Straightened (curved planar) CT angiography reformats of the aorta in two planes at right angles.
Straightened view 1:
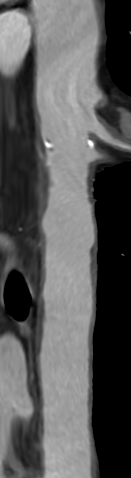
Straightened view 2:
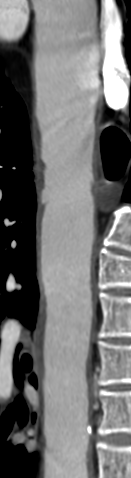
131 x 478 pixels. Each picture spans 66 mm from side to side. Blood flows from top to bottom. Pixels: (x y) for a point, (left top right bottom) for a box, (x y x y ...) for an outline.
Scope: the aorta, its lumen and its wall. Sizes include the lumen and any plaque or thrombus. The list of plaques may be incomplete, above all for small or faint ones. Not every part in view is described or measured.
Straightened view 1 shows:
Aorta from the ascending part to the descending thoracic part (27 0 100 477): mild dilatation in the descending part, up to about 31 mm wide on this picture. Non-calcified plaque or thrombus: outline (43 202 47 206 42 219 42 229 46 235 46 273 42 292 46 312 41 348 31 349 35 315 33 298 40 247 37 244 40 237 37 216); outline (39 383 42 385 44 403 43 437 39 432 37 412 40 402); outline (89 358 92 360 95 390 92 394 92 440 89 439 87 427). Wall calcification: (48 145).
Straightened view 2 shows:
Aorta from the ascending part to the descending thoracic part (30 0 102 477): wider than usual in the descending part, greatest width here about 32 mm. Non-calcified plaque or thrombus: (41 325); (93 288). Wall calcification: (89 429).
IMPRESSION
Mild dilatation of the descending thoracic aorta. Atherosclerosis, with calcified plaque and non-calcified plaque or thrombus.